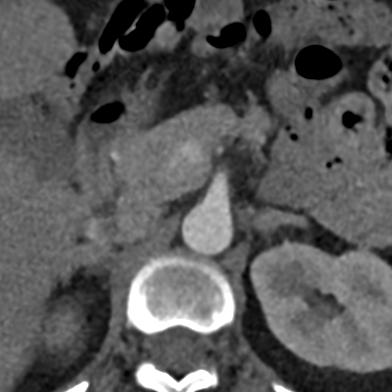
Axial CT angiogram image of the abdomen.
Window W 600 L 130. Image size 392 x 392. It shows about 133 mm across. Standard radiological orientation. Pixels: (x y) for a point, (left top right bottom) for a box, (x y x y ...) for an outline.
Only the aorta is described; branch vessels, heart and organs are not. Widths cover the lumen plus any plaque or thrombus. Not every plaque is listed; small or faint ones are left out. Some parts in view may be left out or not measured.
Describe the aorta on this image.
[{"segment": "abdominal aorta", "location": "(182 197 231 253)", "finding": "unremarkable", "size": "20 x 17 mm", "patent lumen": "about 230 HU"}]